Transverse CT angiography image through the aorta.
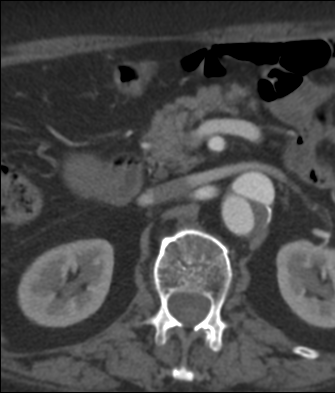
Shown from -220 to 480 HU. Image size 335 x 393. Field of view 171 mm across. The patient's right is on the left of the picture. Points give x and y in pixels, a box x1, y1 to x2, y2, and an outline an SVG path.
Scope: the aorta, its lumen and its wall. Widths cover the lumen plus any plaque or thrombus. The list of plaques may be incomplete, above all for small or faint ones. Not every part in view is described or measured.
Aorta:
Aorta outline M246 173L261 174L270 182L273 189V198L270 202L271 221L255 233L234 232L224 222L221 215L224 198L232 190L233 184Z: dissection, 33 x 26 mm. True lumen: outline M246 173L261 174L270 182L273 198L267 205L237 193L233 189V184Z, along the anterior wall. False lumen: outline M232 195L243 198L251 210L252 227L247 232H234L224 219V203Z, on the right posterior side, about 240 HU. Non-calcified plaque or thrombus: (x=259, y=215), on the left posterior side, near 40 HU.
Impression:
Dissection of the aorta.